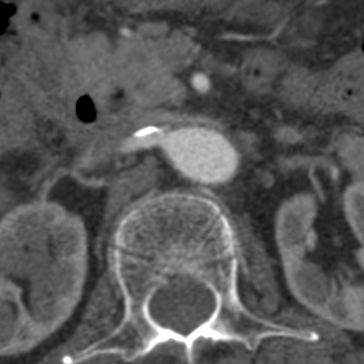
Axial CT angiography image of the aorta.
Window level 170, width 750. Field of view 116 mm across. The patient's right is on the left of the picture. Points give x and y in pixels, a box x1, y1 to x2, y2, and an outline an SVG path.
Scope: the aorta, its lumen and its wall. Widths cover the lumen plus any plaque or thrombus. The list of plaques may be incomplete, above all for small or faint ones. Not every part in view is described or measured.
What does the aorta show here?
Aorta: outline M182 127L213 129L233 147L235 168L224 181L201 183L175 166L160 145V136Z
- finding: not aneurysmal, dissected or narrowed
- size: about 17 mm wide, cut at a slant